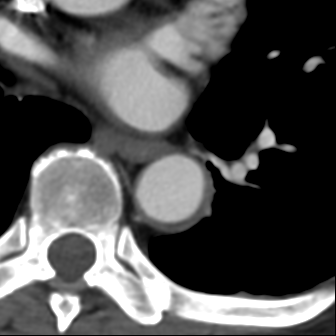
CT angiography of the chest, axial slice.
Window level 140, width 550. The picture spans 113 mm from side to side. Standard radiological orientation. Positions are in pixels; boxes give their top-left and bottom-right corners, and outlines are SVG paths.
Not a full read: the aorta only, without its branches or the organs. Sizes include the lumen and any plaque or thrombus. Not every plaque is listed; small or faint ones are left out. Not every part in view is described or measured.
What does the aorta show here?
[{"segment": "descending thoracic aorta", "location": "outline M165 157L189 159L200 170L206 185V205L200 217L181 230H162L150 224L137 205V185L143 173Z", "finding": "not aneurysmal, dissected or narrowed", "size": "about 24 mm across", "patent lumen": "outline M165 157L189 159L202 174V195L196 207L179 220L150 216L137 197L145 171Z, about 260 HU", "non-calcified wall material": "outline M201 198L206 199V205L200 217L181 230H162L147 221L148 217L179 221L197 207Z, on the posterior side, about 50 HU"}]